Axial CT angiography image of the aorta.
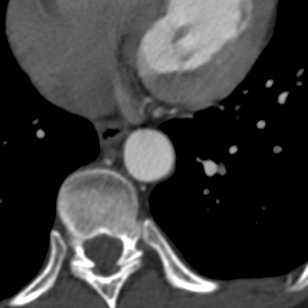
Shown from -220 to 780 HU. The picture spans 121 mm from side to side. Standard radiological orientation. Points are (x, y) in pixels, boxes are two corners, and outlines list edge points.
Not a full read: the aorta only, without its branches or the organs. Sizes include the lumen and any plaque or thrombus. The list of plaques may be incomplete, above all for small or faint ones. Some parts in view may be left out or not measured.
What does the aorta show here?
[{"segment": "aorta", "location": "(124, 129)-(173, 181)", "finding": "normal", "size": "measuring 21 by 20 mm"}]